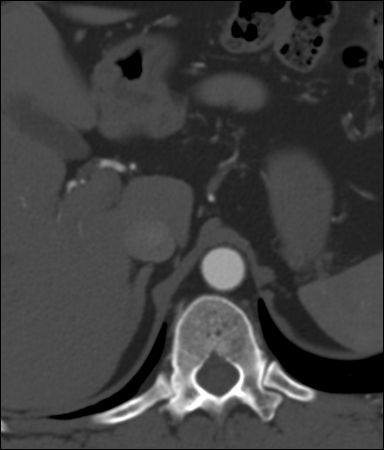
Axial CT angiography image of the aorta.
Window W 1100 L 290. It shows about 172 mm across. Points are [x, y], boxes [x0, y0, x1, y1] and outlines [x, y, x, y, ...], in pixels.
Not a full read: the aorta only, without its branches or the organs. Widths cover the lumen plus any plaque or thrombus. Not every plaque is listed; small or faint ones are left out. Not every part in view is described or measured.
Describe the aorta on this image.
Aorta: outline [217, 248, 235, 251, 243, 262, 242, 278, 232, 288, 213, 287, 204, 278, 203, 259]
- finding: normal
- size: diameter about 19 mm
- contrast-filled lumen: near 430 HU